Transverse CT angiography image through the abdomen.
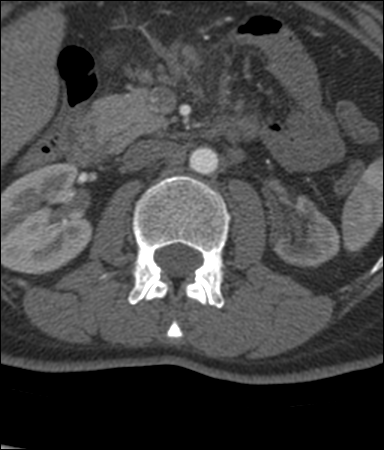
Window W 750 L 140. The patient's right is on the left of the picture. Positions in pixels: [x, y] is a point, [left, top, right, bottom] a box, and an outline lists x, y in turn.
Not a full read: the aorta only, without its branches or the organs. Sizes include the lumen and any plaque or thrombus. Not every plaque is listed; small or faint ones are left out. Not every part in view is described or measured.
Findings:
Abdominal aorta [189, 149, 218, 173]: no aneurysm, dissection or stenosis. Contrast-filled lumen: near 300 HU.
Impression:
No aneurysm, dissection or stenosis here.